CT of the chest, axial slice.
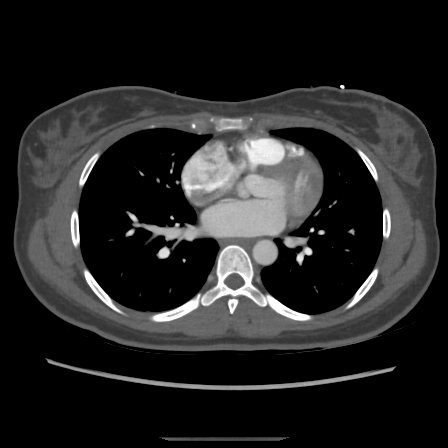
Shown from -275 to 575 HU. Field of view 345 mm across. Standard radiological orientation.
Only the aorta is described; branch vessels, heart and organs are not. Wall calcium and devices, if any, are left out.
In view: proximal ascending aorta and descending thoracic aorta.
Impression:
Arterial phase. The aortic blood measures about 300 HU. Normal aorta.